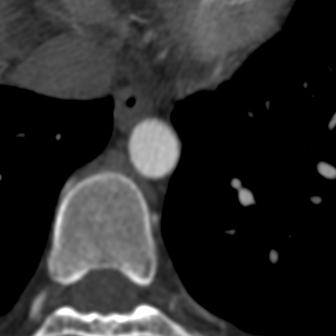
CT angiogram of the chest, axial slice.
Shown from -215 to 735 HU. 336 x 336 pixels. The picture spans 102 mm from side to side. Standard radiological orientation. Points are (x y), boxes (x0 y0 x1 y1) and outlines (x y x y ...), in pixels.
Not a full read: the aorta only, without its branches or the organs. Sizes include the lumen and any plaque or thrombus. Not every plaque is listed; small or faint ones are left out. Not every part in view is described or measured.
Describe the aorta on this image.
Descending aorta outline (143 124 161 126 174 139 174 160 163 173 145 173 131 153 131 140): normal, 16 x 13 mm. Lumen: near 450 HU.